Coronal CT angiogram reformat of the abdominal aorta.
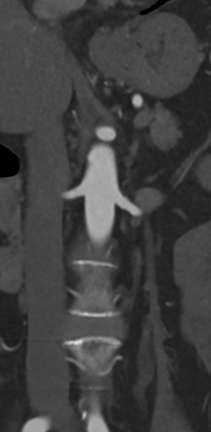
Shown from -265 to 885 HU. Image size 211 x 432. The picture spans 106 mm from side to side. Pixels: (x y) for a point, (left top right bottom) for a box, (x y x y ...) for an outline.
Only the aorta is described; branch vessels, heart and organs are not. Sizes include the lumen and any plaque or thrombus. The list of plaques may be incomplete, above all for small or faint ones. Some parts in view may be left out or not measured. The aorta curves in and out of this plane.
Findings:
Abdominal aorta outline (96 147 107 147 111 151 117 191 121 196 120 200 112 205 114 216 105 237 101 240 96 240 90 235 86 221 86 196 77 191 77 187 82 184 88 173 90 152): single lumen, without aneurysm or stenosis, greatest width here about 16 mm.
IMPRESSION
No aneurysm, dissection or stenosis here.